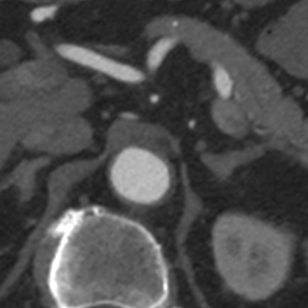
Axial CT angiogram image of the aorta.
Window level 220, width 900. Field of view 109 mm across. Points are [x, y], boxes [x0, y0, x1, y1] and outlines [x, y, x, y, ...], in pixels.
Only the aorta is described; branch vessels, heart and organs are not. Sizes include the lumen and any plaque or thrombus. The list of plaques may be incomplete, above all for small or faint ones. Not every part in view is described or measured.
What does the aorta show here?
Aorta [113, 146, 178, 202]: single lumen, without aneurysm or stenosis, 24 x 20 mm. Patent lumen: outline [130, 148, 151, 154, 166, 167, 165, 190, 149, 202, 122, 194, 113, 183, 114, 164, 118, 156]. Non-calcified plaque or thrombus: [169, 162], on the left anterior side.